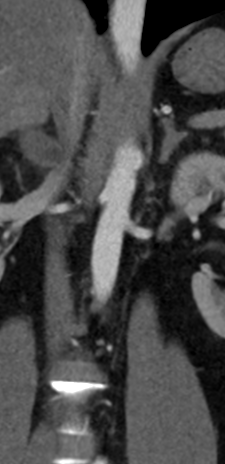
CT angiogram of the abdomen, coronal view.
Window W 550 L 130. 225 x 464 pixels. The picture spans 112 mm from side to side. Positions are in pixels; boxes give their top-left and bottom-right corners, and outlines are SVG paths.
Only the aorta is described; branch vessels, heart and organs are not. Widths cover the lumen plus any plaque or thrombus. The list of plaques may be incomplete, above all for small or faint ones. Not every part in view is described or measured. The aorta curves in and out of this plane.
FINDINGS
Aorta from the descending thoracic part to the diaphragm x1=111 y1=0 x2=144 y2=72: unremarkable, greatest width here about 16 mm.
Abdominal aorta outline M125 141H132L143 156L135 171V185L127 204V219L132 226H125L121 231L110 289L105 296H98L93 255L95 236L106 208L101 193L115 166V149Z: normal, cut off-center by this plane.
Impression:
Normal aorta here.